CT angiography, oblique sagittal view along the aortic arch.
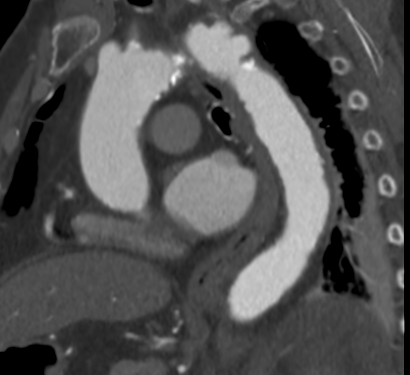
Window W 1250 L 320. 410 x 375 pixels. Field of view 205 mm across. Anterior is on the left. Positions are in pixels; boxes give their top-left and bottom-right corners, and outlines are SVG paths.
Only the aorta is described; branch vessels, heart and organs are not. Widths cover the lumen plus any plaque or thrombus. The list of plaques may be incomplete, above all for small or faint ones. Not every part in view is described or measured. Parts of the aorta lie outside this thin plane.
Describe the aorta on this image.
Aorta from the ascending part to the descending thoracic part x1=80 y1=20 x2=338 y2=322: mildly dilated in the arch, up to about 35 mm wide on this picture. Non-calcified wall material: (x=158, y=45); outline M233 23L244 26L249 33L235 32L232 29Z; outline M318 147L328 154L332 159L333 169L338 171V176L332 180L331 184L326 182L324 160Z. Calcified plaque: (x=173, y=78); (x=248, y=66).